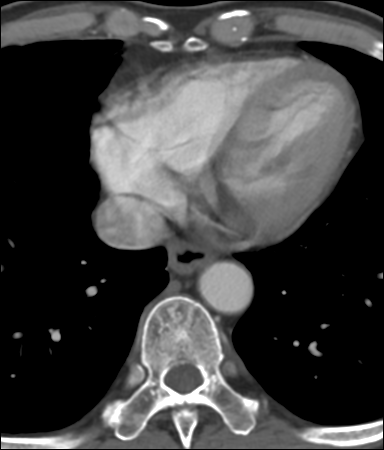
Axial CT angiogram image of the chest.
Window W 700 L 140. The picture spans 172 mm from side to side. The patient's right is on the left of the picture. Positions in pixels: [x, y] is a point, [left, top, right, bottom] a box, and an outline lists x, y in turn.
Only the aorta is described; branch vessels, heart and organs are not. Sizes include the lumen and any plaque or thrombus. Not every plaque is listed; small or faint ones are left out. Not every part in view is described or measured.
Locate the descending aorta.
[201, 264, 249, 311].
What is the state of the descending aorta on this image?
Single lumen, without aneurysm or stenosis.
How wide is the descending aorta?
About 22 mm across.
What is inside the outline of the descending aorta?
Patent lumen: about 250 HU.